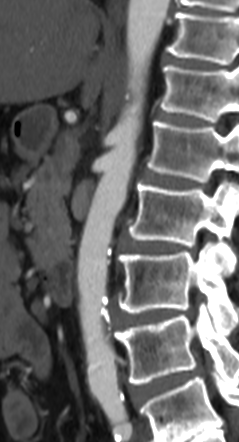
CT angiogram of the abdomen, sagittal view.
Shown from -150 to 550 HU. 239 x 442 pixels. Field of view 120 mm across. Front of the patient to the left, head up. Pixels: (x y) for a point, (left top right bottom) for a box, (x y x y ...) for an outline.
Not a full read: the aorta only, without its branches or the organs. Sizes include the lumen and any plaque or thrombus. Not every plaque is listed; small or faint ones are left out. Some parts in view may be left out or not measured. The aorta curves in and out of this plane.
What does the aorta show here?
Aorta from the descending thoracic part to the abdominal part outline (130 0 169 0 144 75 136 135 142 149 134 154 125 199 113 221 105 271 117 389 90 389 76 304 80 299 79 249 103 176 101 168 113 147 123 111 133 100 125 96 131 91): single lumen, without aneurysm or stenosis, up to about 18 mm wide on this picture. Non-calcified wall material: (138 144). Wall calcification: (105 300); (109 252).